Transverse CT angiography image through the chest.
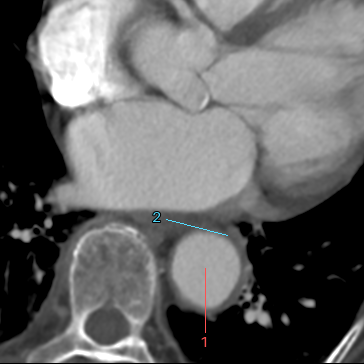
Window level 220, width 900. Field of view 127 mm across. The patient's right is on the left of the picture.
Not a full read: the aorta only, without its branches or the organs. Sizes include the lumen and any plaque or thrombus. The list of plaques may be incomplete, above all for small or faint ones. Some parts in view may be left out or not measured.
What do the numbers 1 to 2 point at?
1. Lumen of the descending thoracic aorta.
2. Non-calcified wall material in the descending thoracic aorta.
No aneurysm, dissection or stenosis here. Atherosclerosis, with non-calcified plaque or thrombus.